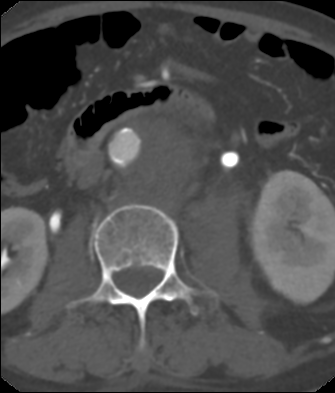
CT angiogram of the abdomen, axial slice.
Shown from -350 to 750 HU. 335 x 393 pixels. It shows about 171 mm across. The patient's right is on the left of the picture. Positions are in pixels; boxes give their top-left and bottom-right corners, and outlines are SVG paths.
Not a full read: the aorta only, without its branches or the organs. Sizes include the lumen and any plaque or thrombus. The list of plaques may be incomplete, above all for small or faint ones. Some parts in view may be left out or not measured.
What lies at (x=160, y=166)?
Non-calcified wall material in the abdominal aorta.
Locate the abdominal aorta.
x1=109 y1=115 x2=190 y2=199.
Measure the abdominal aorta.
Diameter about 41 mm.
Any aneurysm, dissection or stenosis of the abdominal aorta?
Aneurysmal dilatation.
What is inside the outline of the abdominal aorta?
Contrast-filled lumen: (x=124, y=149), on the right side, about 350 HU. Non-calcified wall material: (x=160, y=166). Wall calcification: (x=117, y=160), on the right side.